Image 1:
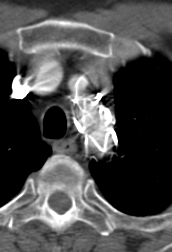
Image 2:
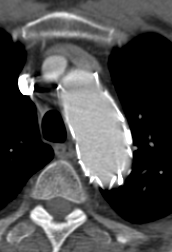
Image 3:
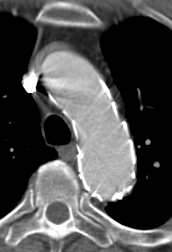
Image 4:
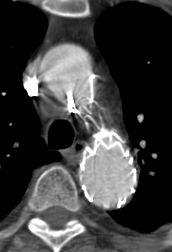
Consecutive axial CT angiogram images running from head to feet.
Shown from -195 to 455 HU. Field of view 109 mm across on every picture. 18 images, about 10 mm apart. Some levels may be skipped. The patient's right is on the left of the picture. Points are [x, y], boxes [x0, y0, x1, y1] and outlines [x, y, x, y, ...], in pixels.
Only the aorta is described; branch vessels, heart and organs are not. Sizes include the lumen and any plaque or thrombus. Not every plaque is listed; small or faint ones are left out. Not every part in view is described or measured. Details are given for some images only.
Image 3. Aortic arch outline [60, 51, 84, 59, 94, 69, 101, 78, 101, 95, 128, 132, 133, 162, 131, 181, 110, 196, 93, 196, 83, 186, 84, 174, 78, 170, 78, 162, 84, 157, 79, 149, 80, 131, 73, 127, 70, 113, 61, 109, 63, 100, 38, 74, 46, 56]: single lumen, without aneurysm or stenosis, seen along its length, about 32 mm in width. A ring of very dense spots lines the wall, from a stent or heavy calcification.
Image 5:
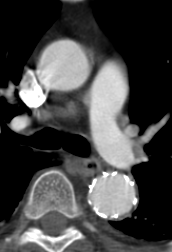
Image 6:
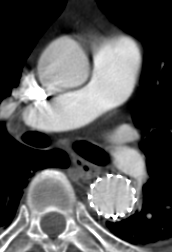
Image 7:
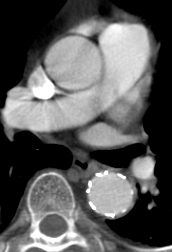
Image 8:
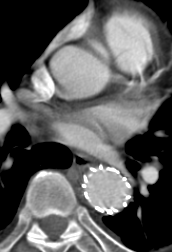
Image 7. Proximal ascending aorta [44, 36, 102, 94]: borderline calibre; not dissected or narrowed, measuring 37 by 33 mm. Descending thoracic aorta [90, 175, 132, 213]: not aneurysmal, dissected or narrowed, diameter about 26 mm. Very bright spots ring the wall: stent struts or dense calcium.
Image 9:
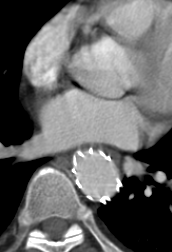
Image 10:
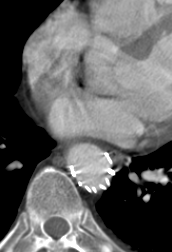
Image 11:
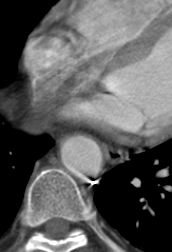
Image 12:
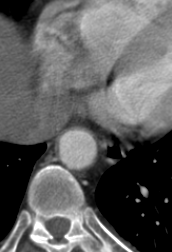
Image 10. Descending thoracic aorta [66, 143, 107, 187]: not aneurysmal, dissected or narrowed, short axis about 23 mm (oblique cut). A ring of very dense spots lines the wall, from a stent or heavy calcification.
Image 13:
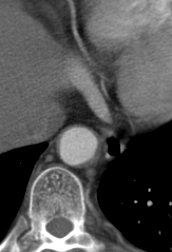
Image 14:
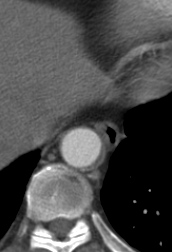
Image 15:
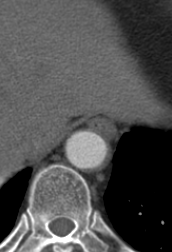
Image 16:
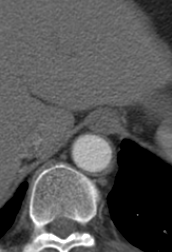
Image 13. Descending thoracic aorta [60, 128, 96, 163]: no aneurysm, dissection or stenosis, diameter about 24 mm.
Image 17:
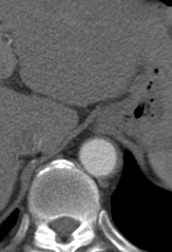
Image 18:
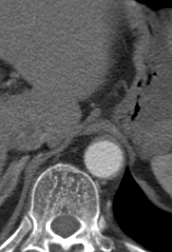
Image 18. Aorta [85, 141, 121, 176]: single lumen, without aneurysm or stenosis, 24 x 23 mm.
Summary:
Mild dilatation of the descending thoracic aorta, seen on image 4. Borderline calibre of the proximal ascending aorta, seen on image 7. No dissection or stenosis on these images.